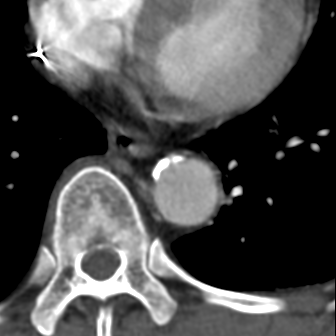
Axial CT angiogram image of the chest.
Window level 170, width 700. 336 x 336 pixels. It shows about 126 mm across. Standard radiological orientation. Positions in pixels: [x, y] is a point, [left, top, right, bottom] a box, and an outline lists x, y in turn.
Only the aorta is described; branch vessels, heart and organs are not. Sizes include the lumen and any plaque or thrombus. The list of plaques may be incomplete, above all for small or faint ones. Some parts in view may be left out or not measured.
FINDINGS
Descending aorta [152, 154, 222, 225]: no aneurysm, dissection or stenosis, measuring 28 by 26 mm. Contrast-filled lumen: outline [191, 160, 208, 167, 217, 197, 212, 210, 201, 221, 179, 223, 163, 214, 154, 192, 157, 180, 164, 178, 165, 168, 174, 172, 177, 163]. Non-calcified wall material: [218, 184], on the left side, near 90 HU. Calcified plaque: [162, 164], along the right anterior wall.
Impression:
No aneurysm, dissection or stenosis here. Calcified and non-calcified wall material.